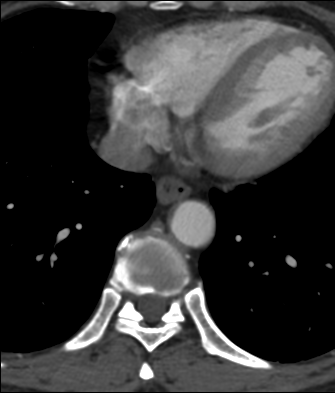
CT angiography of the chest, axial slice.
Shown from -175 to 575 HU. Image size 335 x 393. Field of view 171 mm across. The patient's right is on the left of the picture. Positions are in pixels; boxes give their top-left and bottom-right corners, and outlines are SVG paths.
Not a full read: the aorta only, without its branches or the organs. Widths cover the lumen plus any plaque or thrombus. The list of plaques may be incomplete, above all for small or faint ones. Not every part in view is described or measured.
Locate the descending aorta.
Outline M185 202L201 203L209 210L213 218L211 235L201 244L182 243L172 231L174 214L177 208Z.
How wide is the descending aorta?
About 22 mm across.
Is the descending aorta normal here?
Unremarkable.
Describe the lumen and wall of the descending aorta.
Patent lumen: near 290 HU.